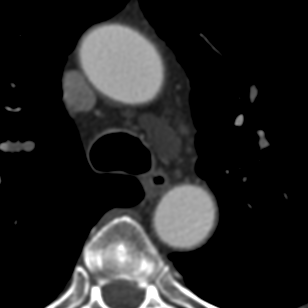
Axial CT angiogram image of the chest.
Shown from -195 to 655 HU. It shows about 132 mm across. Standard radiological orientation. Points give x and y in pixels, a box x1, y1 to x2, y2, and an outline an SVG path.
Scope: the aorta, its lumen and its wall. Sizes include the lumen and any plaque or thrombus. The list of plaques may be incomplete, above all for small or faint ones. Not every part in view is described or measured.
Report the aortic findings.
Ascending aorta x1=79 y1=24 x2=163 y2=103: not aneurysmal, dissected or narrowed, short axis about 30 mm (oblique cut).
Descending aorta x1=154 y1=184 x2=214 y2=248: not aneurysmal, dissected or narrowed, 28 x 25 mm.